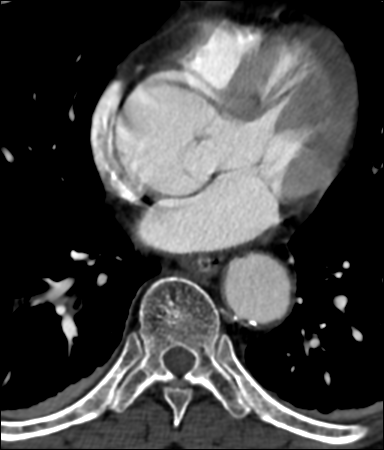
Axial CT angiography image of the chest.
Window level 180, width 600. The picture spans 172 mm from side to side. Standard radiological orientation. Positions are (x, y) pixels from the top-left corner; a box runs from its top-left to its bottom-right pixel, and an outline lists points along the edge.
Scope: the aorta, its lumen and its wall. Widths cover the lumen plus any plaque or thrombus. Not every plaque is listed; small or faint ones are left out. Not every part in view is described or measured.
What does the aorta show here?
Descending aorta (227, 255)-(293, 327): mildly dilated, 33 x 30 mm. Non-calcified wall material: (245, 321), on the right posterior side. Calcified plaque: (253, 323), along the posterior wall.